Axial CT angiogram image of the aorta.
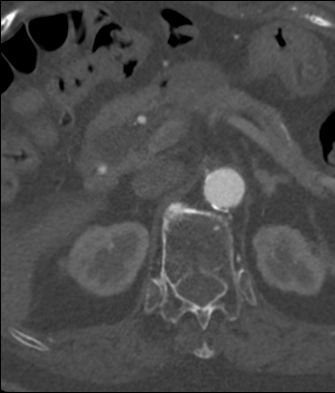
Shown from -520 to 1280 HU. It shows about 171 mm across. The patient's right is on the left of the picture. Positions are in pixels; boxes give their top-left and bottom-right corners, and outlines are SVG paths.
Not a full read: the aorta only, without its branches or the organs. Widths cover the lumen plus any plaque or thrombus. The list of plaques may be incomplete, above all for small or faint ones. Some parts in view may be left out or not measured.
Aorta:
Aorta x1=203 y1=168 x2=244 y2=211: no aneurysm, dissection or stenosis, 23 x 22 mm. Calcified plaque: (x=215, y=207), on the right posterior side.
Conclusion:
No aneurysm, dissection or stenosis here. Aortic wall calcification.